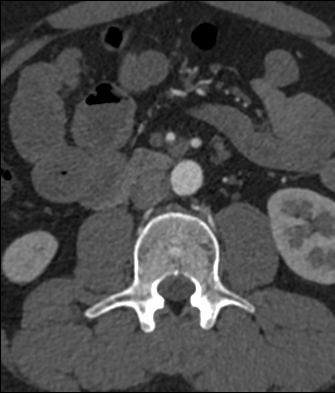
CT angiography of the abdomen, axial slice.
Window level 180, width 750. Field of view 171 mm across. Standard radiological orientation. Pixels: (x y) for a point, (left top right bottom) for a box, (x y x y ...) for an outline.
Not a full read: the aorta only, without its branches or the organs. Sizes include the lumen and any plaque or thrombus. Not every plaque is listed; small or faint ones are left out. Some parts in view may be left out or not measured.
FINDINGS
Abdominal aorta (172 161 201 193): no aneurysm, dissection or stenosis, 18 x 15 mm. Lumen: about 300 HU.
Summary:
No aneurysm, dissection or stenosis here.